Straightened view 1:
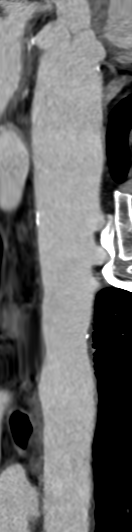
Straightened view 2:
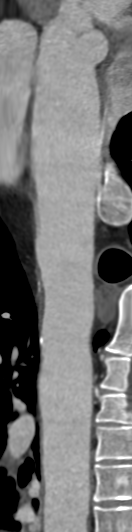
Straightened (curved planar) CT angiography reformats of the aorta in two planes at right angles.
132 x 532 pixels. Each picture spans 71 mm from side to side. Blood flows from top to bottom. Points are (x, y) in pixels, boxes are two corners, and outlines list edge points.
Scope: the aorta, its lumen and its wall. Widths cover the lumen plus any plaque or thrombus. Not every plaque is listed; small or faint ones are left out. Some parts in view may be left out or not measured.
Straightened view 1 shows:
Aorta from the ascending part to the descending thoracic part (32, 0)-(104, 531): borderline calibre in the ascending part; not dissected or narrowed, up to about 37 mm wide on this picture. Non-calcified wall material: (42, 496); outline (88, 327) (91, 328) (90, 347) (87, 346) (85, 338).
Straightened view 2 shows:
Aorta from the ascending part to the descending thoracic part (32, 0)-(106, 531): borderline in width in the ascending part, below aneurysm size; no dissection or stenosis, greatest width here about 38 mm. Non-calcified wall material: (40, 296); (43, 488).
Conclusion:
Borderline calibre of the ascending aorta. Atherosclerosis, with non-calcified plaque or thrombus.